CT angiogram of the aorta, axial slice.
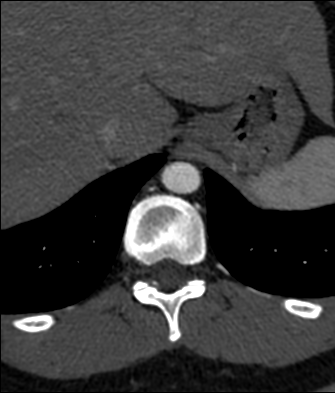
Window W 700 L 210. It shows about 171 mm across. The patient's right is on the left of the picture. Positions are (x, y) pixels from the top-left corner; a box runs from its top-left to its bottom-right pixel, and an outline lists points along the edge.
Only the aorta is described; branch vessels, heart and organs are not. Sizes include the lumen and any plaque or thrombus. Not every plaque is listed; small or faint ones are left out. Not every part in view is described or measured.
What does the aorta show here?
[{"segment": "aorta", "location": "(162, 162)-(198, 192)", "finding": "normal", "size": "measuring 19 by 16 mm", "contrast-filled lumen": "near 330 HU"}]